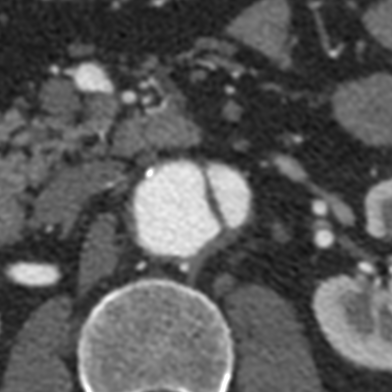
Transverse CT angiogram image through the abdomen.
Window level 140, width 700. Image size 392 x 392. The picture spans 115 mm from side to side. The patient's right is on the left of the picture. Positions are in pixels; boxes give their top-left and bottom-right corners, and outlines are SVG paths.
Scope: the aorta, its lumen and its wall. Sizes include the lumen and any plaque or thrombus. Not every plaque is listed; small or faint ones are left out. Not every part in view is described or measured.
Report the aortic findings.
[{"segment": "abdominal aorta", "location": "x1=132 y1=160 x2=249 y2=259", "finding": "dissection, with two lumens", "size": "36 x 28 mm", "true lumen": "outline M208 164H223L245 179L249 213L242 225L233 229L223 225L205 172Z, along the left wall, about 370 HU", "false lumen": "outline M171 160H190L204 170L208 178L206 199L220 222L217 236L190 259L151 255L136 240L132 213L136 185L145 176H153L160 164Z, along the right wall, about 390 HU"}]